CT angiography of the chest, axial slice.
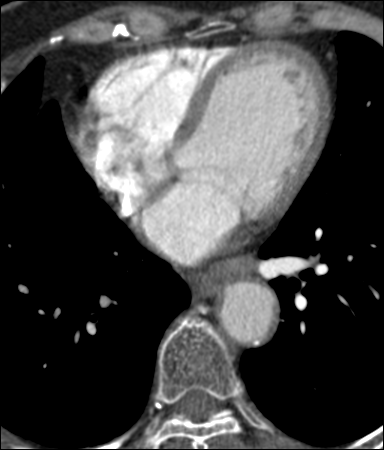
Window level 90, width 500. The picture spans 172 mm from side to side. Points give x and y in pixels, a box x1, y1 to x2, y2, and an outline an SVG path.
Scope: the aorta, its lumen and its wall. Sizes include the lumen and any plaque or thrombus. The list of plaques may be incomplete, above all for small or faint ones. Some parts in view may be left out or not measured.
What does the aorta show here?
[{"segment": "descending aorta", "location": "x1=218 y1=279 x2=281 y2=344", "finding": "single lumen, without aneurysm or stenosis", "size": "about 29 mm across", "contrast-filled lumen": "outline M239 282L260 285L261 288H266L273 298L270 307L272 314L267 329L261 337L249 341H240L232 336L221 316L225 288Z", "non-calcified wall material": "(x=277, y=314), on the left side, about 40 HU"}]